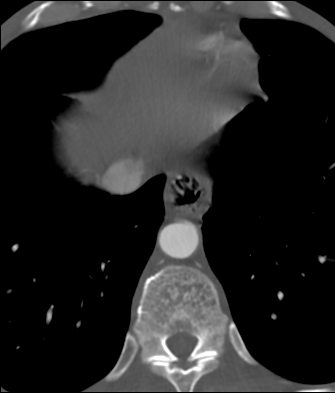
Transverse CT angiogram image through the chest.
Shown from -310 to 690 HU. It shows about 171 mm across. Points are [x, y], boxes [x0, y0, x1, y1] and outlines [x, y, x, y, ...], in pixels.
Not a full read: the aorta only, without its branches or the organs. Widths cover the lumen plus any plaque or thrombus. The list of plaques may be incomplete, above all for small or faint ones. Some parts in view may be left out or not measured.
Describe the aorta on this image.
Descending thoracic aorta [160, 224, 197, 257]: no aneurysm, dissection or stenosis, 20 x 17 mm. Patent lumen: near 410 HU.